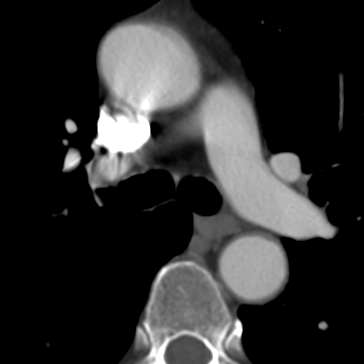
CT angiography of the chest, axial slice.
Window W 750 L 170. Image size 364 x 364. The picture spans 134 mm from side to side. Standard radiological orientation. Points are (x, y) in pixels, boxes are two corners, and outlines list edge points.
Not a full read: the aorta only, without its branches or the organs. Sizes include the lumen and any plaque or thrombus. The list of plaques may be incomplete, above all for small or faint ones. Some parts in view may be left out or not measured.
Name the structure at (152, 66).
Lumen of the ascending aorta.
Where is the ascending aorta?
Outline (128, 25) (167, 28) (191, 50) (198, 68) (198, 87) (185, 100) (173, 107) (146, 107) (125, 96) (117, 96) (110, 89) (101, 67) (101, 48) (116, 28).
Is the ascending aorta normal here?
No aneurysm, dissection or stenosis.
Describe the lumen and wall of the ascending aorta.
Lumen: near 330 HU.
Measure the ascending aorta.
About 30 mm wide, cut at a slant.
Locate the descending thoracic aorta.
Outline (244, 230) (267, 232) (286, 251) (286, 280) (267, 299) (238, 299) (219, 280) (219, 251) (234, 234).
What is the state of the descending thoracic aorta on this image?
No aneurysm, dissection or stenosis.
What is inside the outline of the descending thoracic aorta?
Lumen: outline (245, 236) (260, 236) (272, 241) (284, 258) (284, 276) (277, 289) (258, 299) (245, 299) (238, 295) (221, 275) (221, 256) (231, 243).
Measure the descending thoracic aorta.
Measuring 26 by 26 mm.